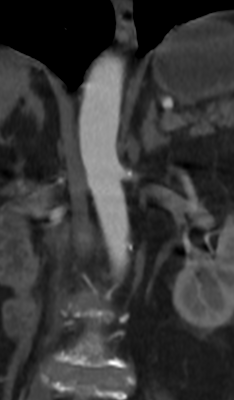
CT angiogram of the abdomen, coronal view.
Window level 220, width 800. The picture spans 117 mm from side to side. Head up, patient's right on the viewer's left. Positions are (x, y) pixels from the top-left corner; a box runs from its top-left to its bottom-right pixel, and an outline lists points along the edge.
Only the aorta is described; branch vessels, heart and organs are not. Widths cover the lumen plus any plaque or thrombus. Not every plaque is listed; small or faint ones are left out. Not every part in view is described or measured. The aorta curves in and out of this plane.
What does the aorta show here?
Aorta from the diaphragm to the abdominal part: outline (103, 59) (115, 59) (120, 64) (115, 154) (120, 165) (119, 187) (123, 193) (126, 214) (125, 241) (130, 247) (125, 252) (126, 258) (122, 268) (116, 268) (113, 263) (93, 190) (87, 180) (81, 149) (81, 112) (86, 84) (97, 64)
- finding: not aneurysmal, dissected or narrowed
- size: up to about 18 mm wide on this picture